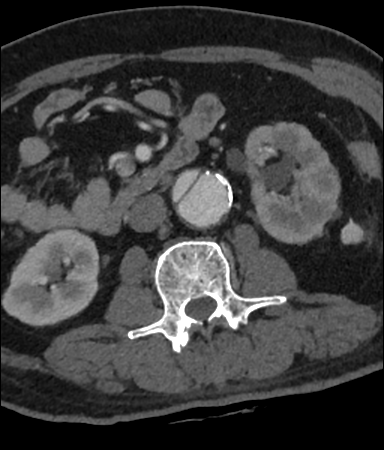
CT angiogram of the abdomen, axial slice.
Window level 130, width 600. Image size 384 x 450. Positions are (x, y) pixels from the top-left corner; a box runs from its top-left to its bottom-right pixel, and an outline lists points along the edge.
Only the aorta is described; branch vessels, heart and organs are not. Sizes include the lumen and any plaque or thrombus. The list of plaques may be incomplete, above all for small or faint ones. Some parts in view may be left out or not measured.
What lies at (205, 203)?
False lumen of the abdominal aorta.
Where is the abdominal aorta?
Outline (192, 170) (218, 173) (230, 183) (233, 192) (230, 209) (213, 224) (198, 227) (177, 212) (176, 203) (173, 200) (174, 186) (181, 173).
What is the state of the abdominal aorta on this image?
Dissection.
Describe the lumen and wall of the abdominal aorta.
True lumen: outline (192, 170) (198, 171) (197, 176) (174, 199) (173, 189) (179, 175), on the right anterior side. False lumen: outline (208, 173) (225, 186) (228, 195) (227, 211) (213, 224) (198, 227) (177, 212) (179, 202) (176, 199) (187, 185) (189, 187) (185, 191) (186, 193) (201, 174) (205, 176), about 220 HU. Calcified plaque: (207, 173), on the anterior side; (230, 197), along the left wall.